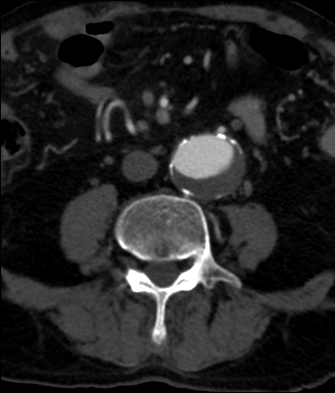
Axial CT angiogram image of the abdomen.
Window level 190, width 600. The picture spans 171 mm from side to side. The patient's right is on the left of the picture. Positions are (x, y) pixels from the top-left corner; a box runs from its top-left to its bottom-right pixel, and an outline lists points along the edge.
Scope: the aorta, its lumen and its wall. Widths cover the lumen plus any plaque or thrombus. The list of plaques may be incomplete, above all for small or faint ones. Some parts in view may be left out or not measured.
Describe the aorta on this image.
Abdominal aorta (169, 134)-(245, 197): aneurysmal dilatation, short axis about 33 mm (oblique cut). Patent lumen: outline (213, 134) (217, 138) (225, 140) (231, 147) (231, 157) (227, 164) (215, 173) (201, 177) (189, 176) (173, 164) (180, 144) (185, 145) (191, 138), on the right anterior side, near 310 HU. Non-calcified plaque or thrombus: outline (233, 150) (239, 156) (244, 155) (245, 172) (241, 181) (227, 193) (218, 197) (194, 197) (174, 182) (174, 167) (189, 177) (211, 176) (229, 163), along the left posterior wall, about 30 HU. Wall calcification: (185, 141), along the right anterior wall; (186, 192), on the right posterior side; (221, 136), along the left anterior wall.